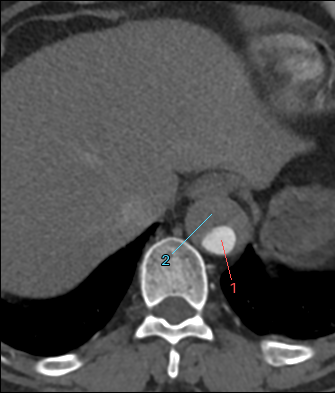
Axial CT angiogram image of the aorta.
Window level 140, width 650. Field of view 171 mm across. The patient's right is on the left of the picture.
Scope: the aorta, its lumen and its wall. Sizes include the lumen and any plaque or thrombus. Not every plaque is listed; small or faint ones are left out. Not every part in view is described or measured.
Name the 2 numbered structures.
1. True lumen of the aorta.
2. False lumen of the aorta.
Dissection of the aorta.